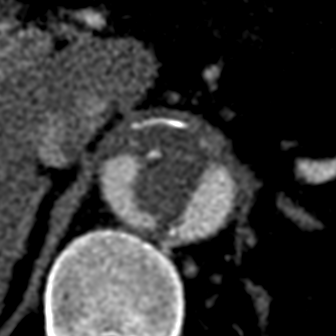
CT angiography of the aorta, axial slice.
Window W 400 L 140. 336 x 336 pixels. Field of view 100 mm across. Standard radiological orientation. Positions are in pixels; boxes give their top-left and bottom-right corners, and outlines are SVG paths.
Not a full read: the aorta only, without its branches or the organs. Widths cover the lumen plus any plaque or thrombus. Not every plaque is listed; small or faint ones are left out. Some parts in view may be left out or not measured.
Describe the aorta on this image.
Aorta x1=102 y1=110 x2=236 y2=242: dissected and aneurysmal, 41 x 37 mm. True lumen: outline M217 169H224L232 183L229 210L213 231L182 238L187 206L205 181L203 176Z, on the left posterior side. False lumen: (x=119, y=176), on the right side, near 190 HU. Non-calcified plaque or thrombus: (x=164, y=185).